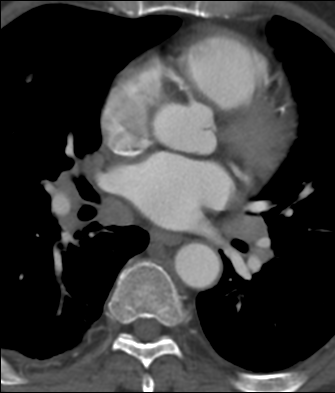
Axial CT angiogram image of the chest.
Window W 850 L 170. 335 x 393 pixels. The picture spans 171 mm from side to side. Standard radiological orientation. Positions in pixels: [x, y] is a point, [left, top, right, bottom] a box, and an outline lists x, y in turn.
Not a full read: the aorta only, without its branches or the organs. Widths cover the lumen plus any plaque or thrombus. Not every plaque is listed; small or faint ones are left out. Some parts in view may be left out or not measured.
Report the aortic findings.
Descending thoracic aorta: outline [189, 245, 206, 246, 214, 253, 218, 261, 215, 277, 203, 286, 187, 283, 176, 268, 178, 253]
- finding: not aneurysmal, dissected or narrowed
- size: about 22 mm across